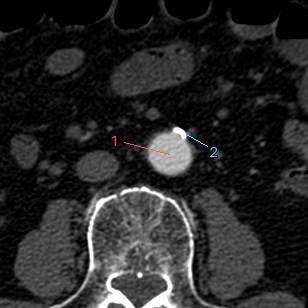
Axial CT angiogram image of the abdomen.
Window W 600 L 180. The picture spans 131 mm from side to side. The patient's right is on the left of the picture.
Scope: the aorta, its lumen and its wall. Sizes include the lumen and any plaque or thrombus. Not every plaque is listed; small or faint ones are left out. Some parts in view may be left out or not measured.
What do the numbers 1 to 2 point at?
1. Lumen of the abdominal aorta.
2. Calcified plaque in the abdominal aorta.
No aneurysm, dissection or stenosis here. Atherosclerosis, with calcified plaque.